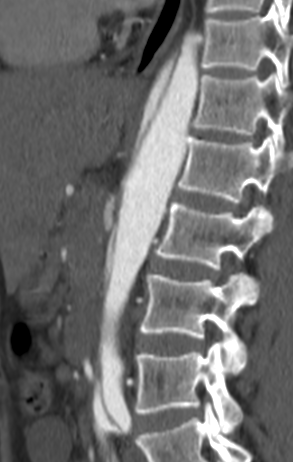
CT angiography of the abdomen, sagittal view.
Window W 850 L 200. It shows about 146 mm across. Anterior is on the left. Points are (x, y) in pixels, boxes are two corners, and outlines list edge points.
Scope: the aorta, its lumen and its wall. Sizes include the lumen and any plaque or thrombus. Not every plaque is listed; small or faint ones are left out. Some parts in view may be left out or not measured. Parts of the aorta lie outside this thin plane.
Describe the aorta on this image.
Aorta from the diaphragm to the abdominal part outline (187, 35) (198, 37) (197, 86) (187, 125) (188, 144) (167, 197) (165, 211) (113, 323) (113, 346) (123, 368) (120, 389) (126, 406) (94, 406) (106, 321) (107, 253) (113, 230) (118, 226) (124, 180) (133, 166) (149, 95) (165, 66) (180, 54): part of a dissection that this cut does not show well, up to about 24 mm wide on this picture. True lumen: outline (170, 60) (173, 64) (163, 93) (157, 101) (156, 115) (148, 120) (144, 131) (140, 134) (149, 95), near 410 HU. False lumen: (153, 179), near 500 HU.